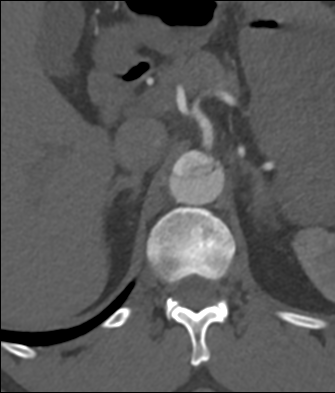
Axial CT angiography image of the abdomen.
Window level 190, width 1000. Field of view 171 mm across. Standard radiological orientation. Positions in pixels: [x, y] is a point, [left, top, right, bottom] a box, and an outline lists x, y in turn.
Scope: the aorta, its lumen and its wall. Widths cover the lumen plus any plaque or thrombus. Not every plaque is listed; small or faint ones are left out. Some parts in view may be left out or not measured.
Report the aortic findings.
Abdominal aorta: [170, 152, 223, 203]
- finding: dissection
- size: diameter about 27 mm
- true lumen: [188, 161], along the anterior wall
- false lumen: [195, 190], along the posterior wall, near 270 HU